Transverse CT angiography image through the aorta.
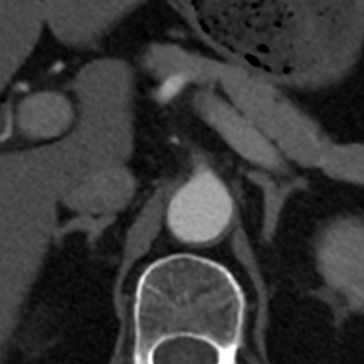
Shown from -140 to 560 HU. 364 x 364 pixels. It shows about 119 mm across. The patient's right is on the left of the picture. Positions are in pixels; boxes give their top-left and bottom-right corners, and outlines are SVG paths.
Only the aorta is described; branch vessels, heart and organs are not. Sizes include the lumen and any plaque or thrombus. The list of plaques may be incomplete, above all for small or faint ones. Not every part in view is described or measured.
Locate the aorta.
x1=170 y1=176 x2=228 y2=239.
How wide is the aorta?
22 x 18 mm.
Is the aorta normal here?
No aneurysm, dissection or stenosis.
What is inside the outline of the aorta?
Patent lumen: near 300 HU.